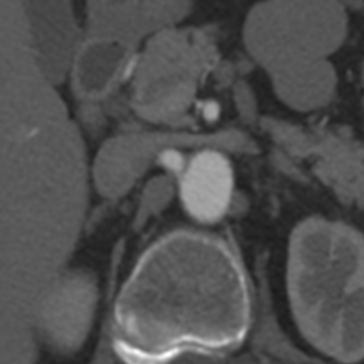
Axial CT angiogram image of the aorta.
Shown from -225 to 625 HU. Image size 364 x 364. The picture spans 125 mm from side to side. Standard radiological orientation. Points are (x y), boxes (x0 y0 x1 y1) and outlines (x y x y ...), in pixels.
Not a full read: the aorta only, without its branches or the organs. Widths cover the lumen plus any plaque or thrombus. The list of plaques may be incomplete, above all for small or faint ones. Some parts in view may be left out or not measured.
FINDINGS
Aorta outline (198 154 220 155 229 168 229 199 223 211 213 219 201 219 183 199 185 169): single lumen, without aneurysm or stenosis, short axis about 17 mm (oblique cut).
Conclusion:
No aneurysm, dissection or stenosis here.